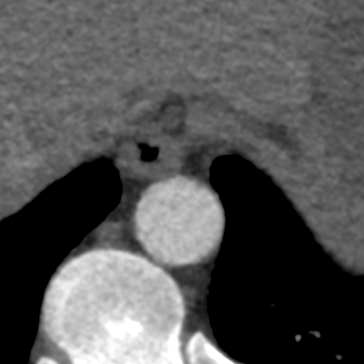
CT of the chest, axial slice.
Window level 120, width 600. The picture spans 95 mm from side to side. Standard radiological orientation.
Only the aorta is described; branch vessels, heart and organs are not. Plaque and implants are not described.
In view: descending aorta.
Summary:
Contrast-enhanced, arterial phase. The aortic blood measures about 250 HU. Normal aorta.